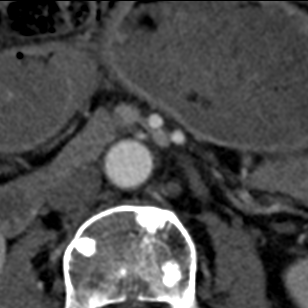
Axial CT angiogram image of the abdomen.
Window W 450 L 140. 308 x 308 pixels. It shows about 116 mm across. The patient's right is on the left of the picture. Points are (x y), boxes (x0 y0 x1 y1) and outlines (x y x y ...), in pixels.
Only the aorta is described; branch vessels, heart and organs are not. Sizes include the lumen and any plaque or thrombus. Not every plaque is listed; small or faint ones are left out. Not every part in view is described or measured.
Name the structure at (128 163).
Contrast-filled lumen of the abdominal aorta.
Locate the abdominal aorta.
(107 141 150 187).
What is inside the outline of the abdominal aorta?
Contrast-filled lumen: about 220 HU.
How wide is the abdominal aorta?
18 x 16 mm.
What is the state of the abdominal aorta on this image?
Not aneurysmal, dissected or narrowed.